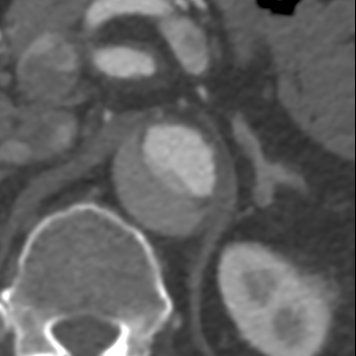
Axial CT angiogram image of the aorta.
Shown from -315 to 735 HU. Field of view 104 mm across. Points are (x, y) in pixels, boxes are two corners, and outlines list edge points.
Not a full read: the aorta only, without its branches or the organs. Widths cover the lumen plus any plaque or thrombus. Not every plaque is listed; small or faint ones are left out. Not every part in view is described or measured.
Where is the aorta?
(115, 122)-(222, 233).
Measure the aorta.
Measuring 34 by 31 mm.
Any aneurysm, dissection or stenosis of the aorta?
Dissection, with two lumens.
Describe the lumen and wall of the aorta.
True lumen: outline (159, 122) (197, 129) (204, 144) (215, 150) (215, 182) (210, 194) (181, 198) (170, 187) (142, 173) (133, 144) (142, 141) (150, 124), on the anterior side. False lumen: outline (128, 137) (132, 138) (135, 162) (145, 177) (170, 188) (194, 214) (208, 216) (201, 229) (156, 233) (145, 229) (126, 210) (117, 189) (115, 163) (119, 162) (117, 152), along the right posterior wall, about 170 HU. Non-calcified wall material: outline (218, 167) (222, 168) (222, 196) (217, 208) (198, 215) (191, 210) (190, 200) (214, 191) (214, 171), on the left posterior side.